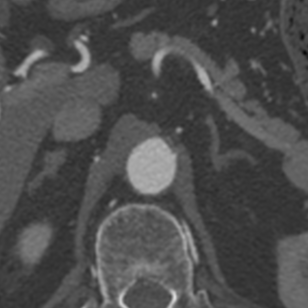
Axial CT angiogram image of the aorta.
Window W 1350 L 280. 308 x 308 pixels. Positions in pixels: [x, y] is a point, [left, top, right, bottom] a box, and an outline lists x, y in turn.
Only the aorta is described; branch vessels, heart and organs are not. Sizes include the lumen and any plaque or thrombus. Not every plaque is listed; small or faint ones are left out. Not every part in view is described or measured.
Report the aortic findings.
Aorta [128, 139, 173, 192]: no aneurysm, dissection or stenosis.